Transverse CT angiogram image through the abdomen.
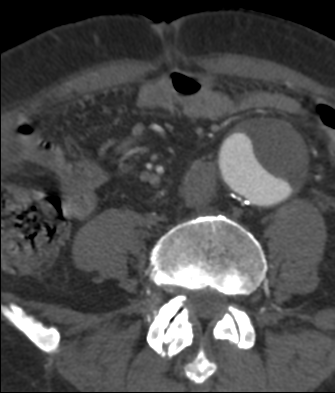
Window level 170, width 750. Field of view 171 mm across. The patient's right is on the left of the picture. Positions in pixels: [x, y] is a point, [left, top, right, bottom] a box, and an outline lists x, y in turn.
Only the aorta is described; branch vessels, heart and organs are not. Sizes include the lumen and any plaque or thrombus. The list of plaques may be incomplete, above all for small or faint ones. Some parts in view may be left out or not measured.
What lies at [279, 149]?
Non-calcified wall material in the abdominal aorta.
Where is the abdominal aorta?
Outline [253, 117, 274, 118, 287, 124, 302, 139, 307, 152, 307, 169, 302, 182, 292, 193, 270, 205, 255, 203, 243, 205, 233, 199, 229, 195, 229, 186, 221, 174, 219, 165, 220, 149, 229, 131, 236, 124].
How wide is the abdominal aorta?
Measuring 46 by 45 mm.
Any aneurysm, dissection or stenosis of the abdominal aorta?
Aneurysmal dilatation.
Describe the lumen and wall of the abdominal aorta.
Patent lumen: outline [237, 132, 244, 134, 249, 139, 253, 155, 261, 167, 275, 178, 287, 182, 291, 192, 285, 198, 270, 205, 248, 203, 243, 195, 233, 190, 224, 180, 219, 165, 220, 149, 225, 139], along the right posterior wall. Non-calcified wall material: outline [253, 117, 269, 117, 283, 122, 302, 139, 307, 152, 307, 169, 302, 182, 294, 191, 287, 181, 275, 177, 262, 167, 254, 155, 252, 142, 244, 133, 238, 131, 229, 133, 236, 124], along the left anterior wall, about 50 HU.